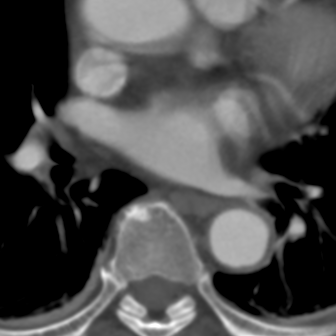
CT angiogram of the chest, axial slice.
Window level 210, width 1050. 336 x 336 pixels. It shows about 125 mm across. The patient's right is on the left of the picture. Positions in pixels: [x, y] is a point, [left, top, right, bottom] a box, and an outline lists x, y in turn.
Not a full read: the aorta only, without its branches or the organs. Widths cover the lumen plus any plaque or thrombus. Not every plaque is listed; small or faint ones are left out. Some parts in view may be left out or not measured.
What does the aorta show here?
Descending thoracic aorta outline [232, 209, 256, 214, 267, 227, 267, 242, 262, 257, 251, 265, 228, 265, 212, 252, 210, 227, 220, 214]: not aneurysmal, dissected or narrowed, 22 x 21 mm.